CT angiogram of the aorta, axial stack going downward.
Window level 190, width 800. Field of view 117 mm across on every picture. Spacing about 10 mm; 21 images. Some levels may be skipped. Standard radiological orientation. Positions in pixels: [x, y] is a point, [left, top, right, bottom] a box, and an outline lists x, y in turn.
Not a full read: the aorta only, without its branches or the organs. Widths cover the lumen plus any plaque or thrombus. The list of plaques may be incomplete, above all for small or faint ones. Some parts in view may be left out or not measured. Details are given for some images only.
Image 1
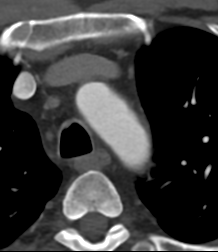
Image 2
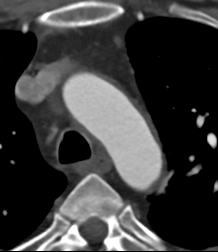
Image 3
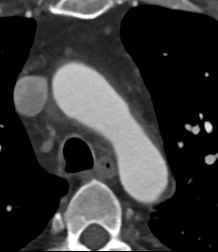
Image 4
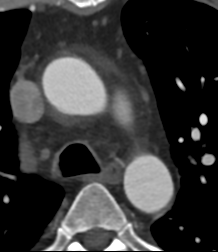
Image 4. Ascending aorta [41, 56, 107, 114]: single lumen, without aneurysm or stenosis, about 30 mm wide, cut at a slant. Descending thoracic aorta [124, 154, 172, 212]: no aneurysm, dissection or stenosis, short axis about 26 mm (oblique cut).
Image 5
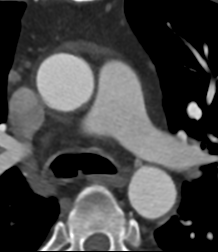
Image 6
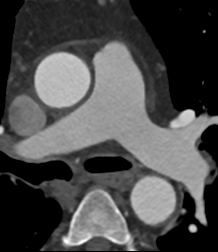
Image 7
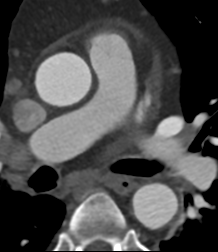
Image 6. Ascending aorta [34, 51, 91, 107]: single lumen, without aneurysm or stenosis, about 31 mm across. Descending thoracic aorta [130, 176, 176, 225]: no aneurysm, dissection or stenosis, diameter about 25 mm.
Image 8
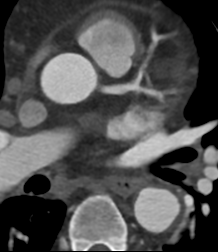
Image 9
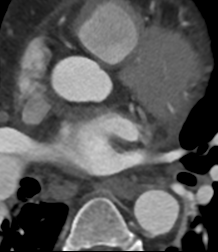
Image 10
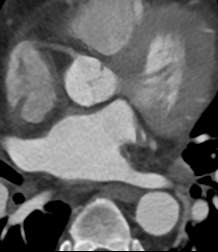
Image 10. Proximal ascending aorta [64, 56, 116, 106]: not aneurysmal, dissected or narrowed, 28 x 26 mm. Descending thoracic aorta [135, 192, 178, 235]: not aneurysmal, dissected or narrowed, about 24 mm across.
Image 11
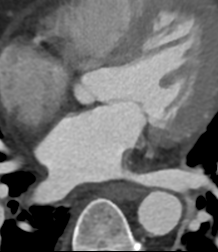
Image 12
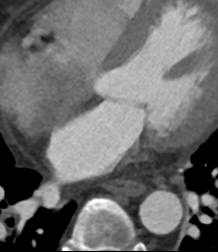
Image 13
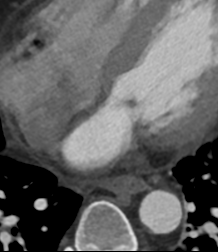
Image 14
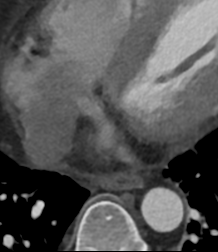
Image 14. Descending thoracic aorta [142, 188, 182, 231]: not aneurysmal, dissected or narrowed, measuring 24 by 22 mm.
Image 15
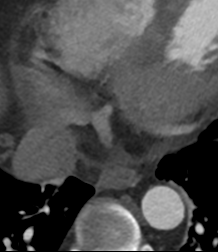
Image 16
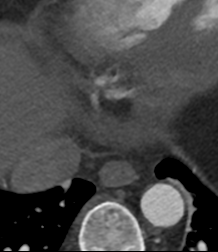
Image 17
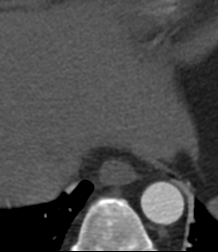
Image 15. Descending thoracic aorta [142, 186, 183, 228]: single lumen, without aneurysm or stenosis, measuring 24 by 22 mm.
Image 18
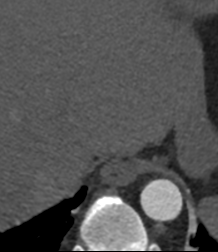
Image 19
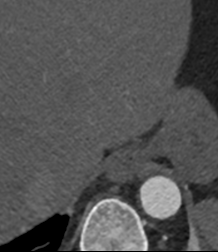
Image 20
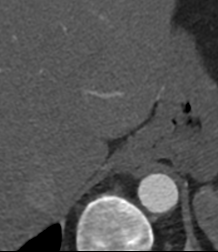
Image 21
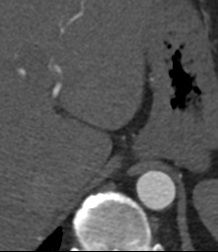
Image 20. Descending thoracic aorta [138, 173, 177, 212]: no aneurysm, dissection or stenosis, measuring 22 by 21 mm.
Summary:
No aneurysm, dissection or stenosis on these images.